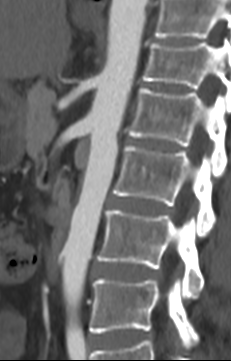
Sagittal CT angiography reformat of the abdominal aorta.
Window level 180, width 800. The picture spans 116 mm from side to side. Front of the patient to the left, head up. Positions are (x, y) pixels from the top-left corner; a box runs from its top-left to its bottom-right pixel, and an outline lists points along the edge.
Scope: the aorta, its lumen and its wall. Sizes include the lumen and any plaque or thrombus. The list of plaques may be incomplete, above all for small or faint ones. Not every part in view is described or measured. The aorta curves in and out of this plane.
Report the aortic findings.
Aorta from the descending thoracic part to the abdominal part outline (114, 0) (151, 0) (149, 15) (142, 20) (129, 89) (114, 134) (113, 167) (95, 224) (90, 255) (79, 293) (75, 301) (70, 301) (65, 287) (64, 251) (72, 230) (73, 215) (82, 199) (90, 161) (92, 114) (100, 79) (109, 60): not aneurysmal, dissected or narrowed, greatest width here about 16 mm.